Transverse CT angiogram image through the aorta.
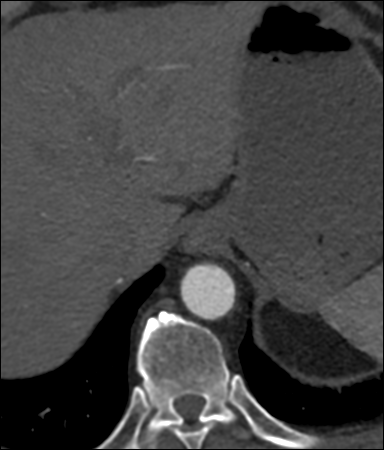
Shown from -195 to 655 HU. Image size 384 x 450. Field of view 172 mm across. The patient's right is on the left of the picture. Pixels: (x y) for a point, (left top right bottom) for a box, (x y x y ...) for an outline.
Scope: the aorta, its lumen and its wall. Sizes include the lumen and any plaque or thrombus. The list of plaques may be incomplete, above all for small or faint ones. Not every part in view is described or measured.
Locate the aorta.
(182 264 234 318).
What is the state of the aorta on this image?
Not aneurysmal, dissected or narrowed.
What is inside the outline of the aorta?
Contrast-filled lumen: near 390 HU.
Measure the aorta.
Diameter about 24 mm.